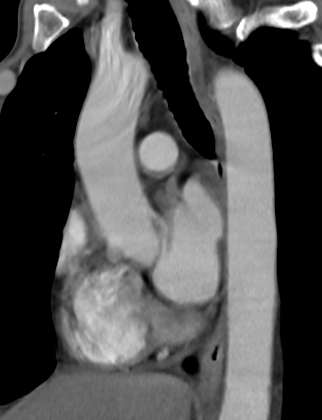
Oblique sagittal (candy-cane) CT angiogram reformat of the thoracic aorta.
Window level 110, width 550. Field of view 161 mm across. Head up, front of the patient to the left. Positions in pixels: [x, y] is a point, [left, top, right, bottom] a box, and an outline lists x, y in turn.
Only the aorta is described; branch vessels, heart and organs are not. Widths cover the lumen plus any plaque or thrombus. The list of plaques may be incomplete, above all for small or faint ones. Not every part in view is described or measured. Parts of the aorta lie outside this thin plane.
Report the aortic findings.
Ascending aorta [77, 52, 162, 229]: not aneurysmal, dissected or narrowed, up to about 28 mm wide on this picture.
Aorta from the descending thoracic part to the diaphragm [216, 72, 274, 419]: no aneurysm, dissection or stenosis, up to about 24 mm wide on this picture. Non-calcified plaque or thrombus: outline [223, 377, 226, 378, 227, 389, 224, 398, 221, 398, 219, 395, 222, 391], near 50 HU.